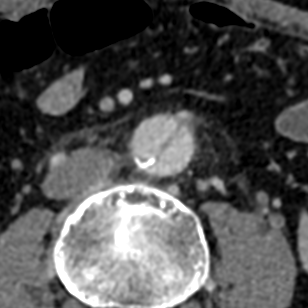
Transverse CT angiogram image through the abdomen.
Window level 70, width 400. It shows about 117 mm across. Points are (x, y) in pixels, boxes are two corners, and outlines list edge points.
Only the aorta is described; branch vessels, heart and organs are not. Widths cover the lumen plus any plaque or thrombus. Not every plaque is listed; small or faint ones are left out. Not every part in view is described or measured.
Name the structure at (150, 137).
True lumen of the abdominal aorta.
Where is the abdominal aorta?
Outline (155, 117) (181, 117) (191, 136) (190, 159) (178, 171) (170, 174) (150, 174) (140, 169) (134, 161) (136, 131) (145, 120).
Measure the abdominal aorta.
About 23 mm across.
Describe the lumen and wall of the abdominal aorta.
True lumen: (150, 137), along the right anterior wall. False lumen: outline (182, 126) (191, 136) (190, 159) (178, 171) (170, 174) (146, 172) (145, 169) (155, 162) (155, 153) (163, 150) (175, 131), on the left posterior side, near 150 HU.
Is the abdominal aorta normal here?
Dissection, with two lumens.